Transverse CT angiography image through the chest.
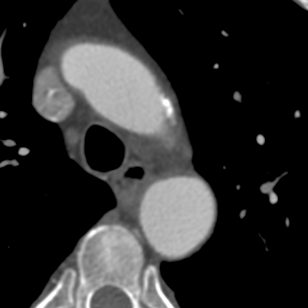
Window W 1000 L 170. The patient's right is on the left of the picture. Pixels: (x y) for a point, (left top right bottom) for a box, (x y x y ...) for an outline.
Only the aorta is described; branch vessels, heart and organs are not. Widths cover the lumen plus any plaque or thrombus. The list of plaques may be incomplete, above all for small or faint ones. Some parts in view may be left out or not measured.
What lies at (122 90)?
Lumen of the ascending aorta.
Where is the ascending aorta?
(61 43 176 132).
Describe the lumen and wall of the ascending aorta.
Lumen: about 380 HU. Wall calcification: (166 102).
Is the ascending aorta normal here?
Not aneurysmal, dissected or narrowed.
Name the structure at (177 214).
Lumen of the descending thoracic aorta.
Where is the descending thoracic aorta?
(141 178 213 256).
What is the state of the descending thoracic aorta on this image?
Not aneurysmal, dissected or narrowed.
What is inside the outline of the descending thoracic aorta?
Lumen: near 380 HU.